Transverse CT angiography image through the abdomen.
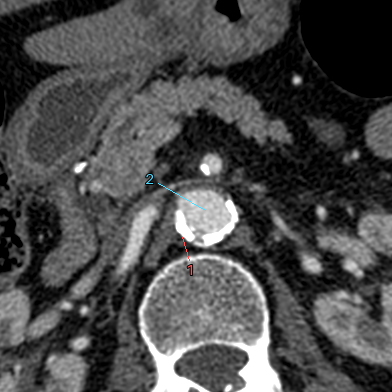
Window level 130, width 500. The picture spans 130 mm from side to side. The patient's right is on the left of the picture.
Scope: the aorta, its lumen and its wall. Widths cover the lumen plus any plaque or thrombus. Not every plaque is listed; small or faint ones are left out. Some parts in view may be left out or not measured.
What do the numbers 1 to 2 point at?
1. Calcified plaque in the abdominal aorta.
2. Patent lumen of the abdominal aorta.
Wall thickening (plaque or thrombus) of the abdominal aorta. Calcified plaque.